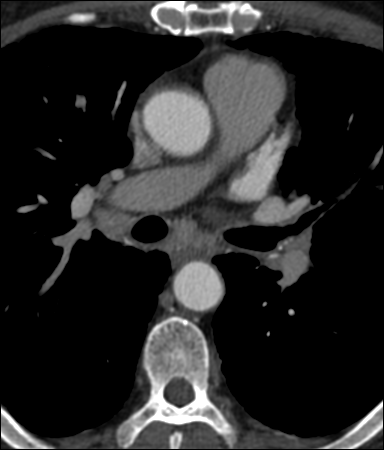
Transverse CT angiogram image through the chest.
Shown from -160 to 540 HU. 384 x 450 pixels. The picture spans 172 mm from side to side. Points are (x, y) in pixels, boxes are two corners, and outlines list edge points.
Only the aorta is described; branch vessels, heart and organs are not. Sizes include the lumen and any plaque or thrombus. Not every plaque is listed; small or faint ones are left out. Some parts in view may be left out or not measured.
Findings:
Proximal ascending aorta (146, 93)-(209, 150): no aneurysm, dissection or stenosis, measuring 30 by 25 mm.
Descending thoracic aorta (176, 263)-(219, 308): single lumen, without aneurysm or stenosis, about 20 mm across.
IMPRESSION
No aneurysm, dissection or stenosis here.